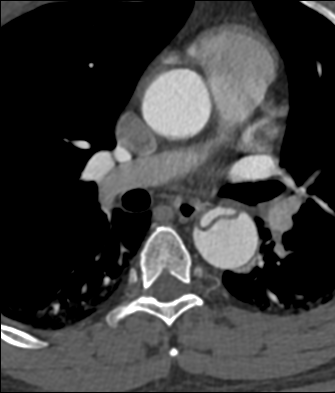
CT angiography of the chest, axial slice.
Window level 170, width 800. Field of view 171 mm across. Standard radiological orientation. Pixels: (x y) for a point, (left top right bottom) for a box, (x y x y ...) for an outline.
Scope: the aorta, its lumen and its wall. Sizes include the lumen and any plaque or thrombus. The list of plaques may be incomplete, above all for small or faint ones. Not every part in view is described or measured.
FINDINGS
Ascending aorta (143 69 210 137): borderline calibre; not dissected or narrowed, 36 x 34 mm. Patent lumen: about 390 HU.
Descending aorta (194 208 257 268): dissection, measuring 33 by 30 mm. True lumen: outline (215 208 226 210 229 208 233 213 216 215 209 223 202 226 200 224 202 217), on the right anterior side, near 340 HU. False lumen: (229 243), near 330 HU.
IMPRESSION
Borderline calibre of the ascending aorta. Dissection of the descending aorta. The ascending aorta is spared here and on the rest of the scan: Stanford type B.